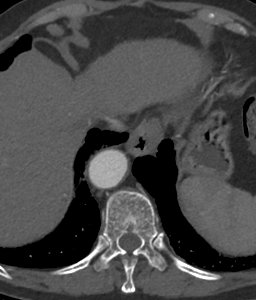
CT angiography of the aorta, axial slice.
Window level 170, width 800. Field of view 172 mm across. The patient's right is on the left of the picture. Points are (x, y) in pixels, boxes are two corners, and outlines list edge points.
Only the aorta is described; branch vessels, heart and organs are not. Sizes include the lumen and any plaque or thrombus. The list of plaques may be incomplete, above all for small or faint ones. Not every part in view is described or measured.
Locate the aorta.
Outline (105, 150) (117, 150) (122, 153) (129, 161) (129, 167) (126, 176) (114, 186) (98, 187) (89, 177) (89, 166) (91, 160) (98, 153).
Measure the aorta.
About 27 mm across.
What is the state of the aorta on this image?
Single lumen, without aneurysm or stenosis.
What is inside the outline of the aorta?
Contrast-filled lumen: near 300 HU.